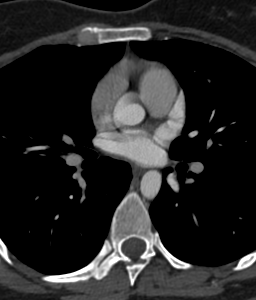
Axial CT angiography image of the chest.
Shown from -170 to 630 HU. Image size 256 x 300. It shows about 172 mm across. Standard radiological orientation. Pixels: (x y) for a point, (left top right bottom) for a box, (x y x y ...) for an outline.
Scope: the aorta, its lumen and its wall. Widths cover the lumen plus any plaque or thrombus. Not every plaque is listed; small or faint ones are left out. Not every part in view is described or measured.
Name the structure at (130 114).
Contrast-filled lumen of the ascending aorta.
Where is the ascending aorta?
(128 114).
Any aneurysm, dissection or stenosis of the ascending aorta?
No dissection or stenosis seen.
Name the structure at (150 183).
Contrast-filled lumen of the descending aorta.
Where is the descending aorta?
(141 171 160 197).
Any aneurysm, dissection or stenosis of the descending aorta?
Normal.
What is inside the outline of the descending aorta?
Contrast-filled lumen: near 330 HU.
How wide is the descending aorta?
Short axis about 13 mm (oblique cut).